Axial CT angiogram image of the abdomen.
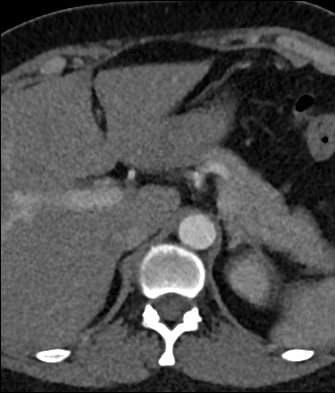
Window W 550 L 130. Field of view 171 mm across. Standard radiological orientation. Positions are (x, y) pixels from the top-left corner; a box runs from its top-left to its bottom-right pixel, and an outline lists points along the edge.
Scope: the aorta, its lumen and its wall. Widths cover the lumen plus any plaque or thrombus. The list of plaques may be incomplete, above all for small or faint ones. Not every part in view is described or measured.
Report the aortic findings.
Abdominal aorta: (179, 214)-(215, 248)
- finding: normal
- size: about 19 mm across